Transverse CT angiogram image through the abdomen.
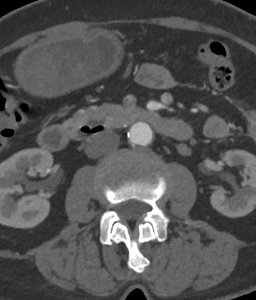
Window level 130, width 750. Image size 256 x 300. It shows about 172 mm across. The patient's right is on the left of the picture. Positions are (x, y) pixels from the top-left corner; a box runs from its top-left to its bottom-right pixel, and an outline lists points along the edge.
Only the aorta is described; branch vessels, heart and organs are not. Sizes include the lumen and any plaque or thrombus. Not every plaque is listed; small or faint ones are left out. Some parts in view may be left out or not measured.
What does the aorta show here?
Abdominal aorta outline (137, 121) (147, 122) (153, 128) (153, 140) (147, 146) (137, 147) (128, 140) (127, 131) (129, 127): single lumen, without aneurysm or stenosis, diameter about 18 mm. Patent lumen: (140, 133). Wall calcification: (128, 134), on the right side.